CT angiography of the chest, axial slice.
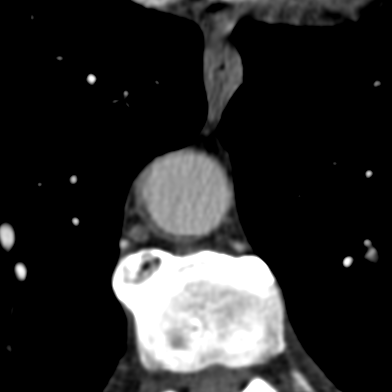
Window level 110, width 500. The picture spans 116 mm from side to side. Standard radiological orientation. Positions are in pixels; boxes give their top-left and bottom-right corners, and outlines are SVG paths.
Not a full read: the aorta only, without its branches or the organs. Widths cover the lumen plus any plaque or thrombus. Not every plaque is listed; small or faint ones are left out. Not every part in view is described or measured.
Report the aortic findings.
Descending thoracic aorta: x1=139 y1=144 x2=235 y2=241
- finding: single lumen, without aneurysm or stenosis
- size: measuring 29 by 29 mm
- patent lumen: (x=186, y=194)